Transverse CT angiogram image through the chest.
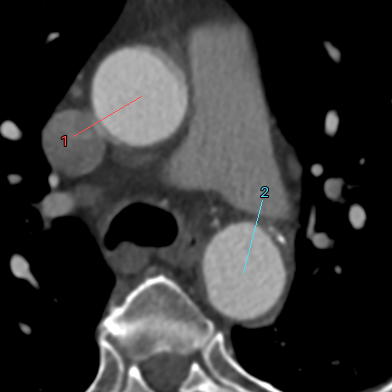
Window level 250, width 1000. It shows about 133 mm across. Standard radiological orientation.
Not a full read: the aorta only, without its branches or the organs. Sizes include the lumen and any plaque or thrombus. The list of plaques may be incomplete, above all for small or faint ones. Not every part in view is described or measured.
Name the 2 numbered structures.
1. Lumen of the ascending aorta.
2. Lumen of the descending aorta.
No aneurysm, dissection or stenosis here. Atherosclerosis, with non-calcified plaque or thrombus.